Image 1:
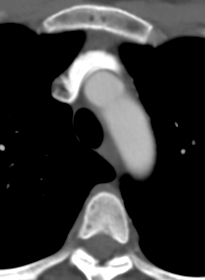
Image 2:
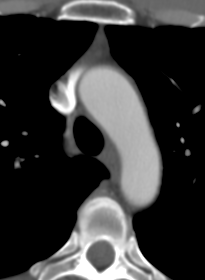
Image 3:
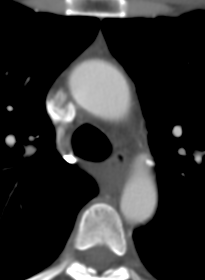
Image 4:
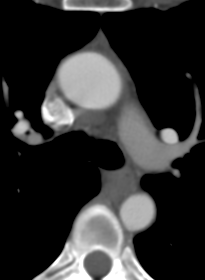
Consecutive axial CT angiogram images running from head to feet.
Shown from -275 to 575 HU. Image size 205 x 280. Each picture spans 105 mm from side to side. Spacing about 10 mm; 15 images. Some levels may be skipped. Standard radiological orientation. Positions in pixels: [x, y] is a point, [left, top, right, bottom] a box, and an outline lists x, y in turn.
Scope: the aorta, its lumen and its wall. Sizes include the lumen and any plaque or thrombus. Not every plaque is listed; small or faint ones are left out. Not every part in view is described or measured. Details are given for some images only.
Image 3. Ascending aorta outline [89, 59, 101, 59, 110, 63, 123, 76, 128, 86, 129, 106, 127, 113, 121, 119, 109, 120, 96, 116, 88, 112, 74, 98, 71, 90, 71, 75, 75, 69]: normal, about 27 mm wide, cut at a slant. Descending thoracic aorta outline [137, 162, 142, 162, 149, 168, 155, 203, 153, 210, 144, 220, 130, 221, 121, 212, 121, 197, 125, 185, 133, 173, 134, 164]: unremarkable, seen along its length, about 17 mm in width.
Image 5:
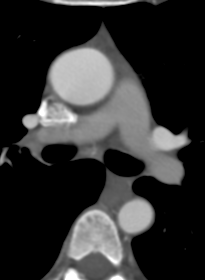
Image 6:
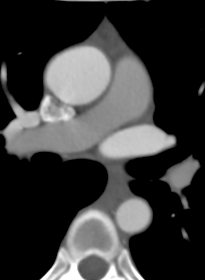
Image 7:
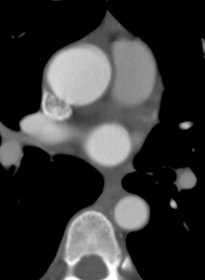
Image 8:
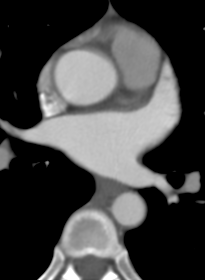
Image 8. Proximal ascending aorta outline [73, 50, 86, 50, 94, 53, 113, 67, 115, 84, 102, 99, 91, 103, 73, 103, 66, 100, 59, 91, 54, 78, 56, 66, 62, 57]: no aneurysm, dissection or stenosis, about 30 mm across. Descending thoracic aorta outline [122, 193, 135, 194, 144, 205, 144, 214, 134, 225, 124, 225, 112, 213, 113, 202]: normal, diameter about 17 mm.
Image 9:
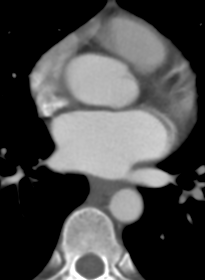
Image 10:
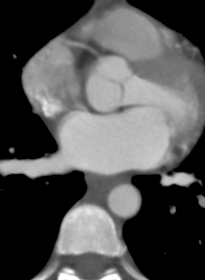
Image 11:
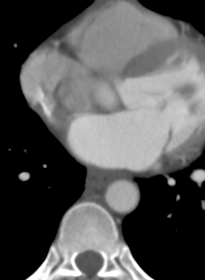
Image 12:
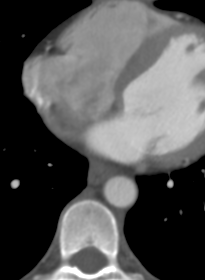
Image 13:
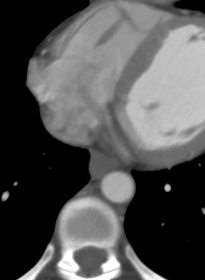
Image 11. Descending thoracic aorta outline [116, 181, 131, 183, 137, 190, 136, 203, 129, 210, 116, 210, 108, 204, 108, 188]: normal, 16 x 15 mm.
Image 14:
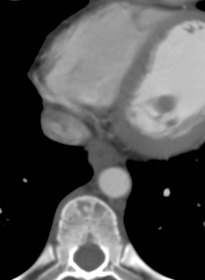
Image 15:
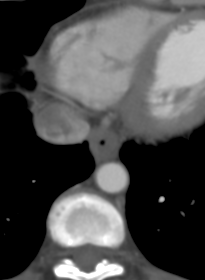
Image 14. Descending thoracic aorta outline [108, 168, 120, 168, 128, 176, 129, 187, 120, 196, 110, 197, 100, 187, 99, 177]: normal, 16 x 15 mm.
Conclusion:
No aneurysm, dissection or stenosis on these images.